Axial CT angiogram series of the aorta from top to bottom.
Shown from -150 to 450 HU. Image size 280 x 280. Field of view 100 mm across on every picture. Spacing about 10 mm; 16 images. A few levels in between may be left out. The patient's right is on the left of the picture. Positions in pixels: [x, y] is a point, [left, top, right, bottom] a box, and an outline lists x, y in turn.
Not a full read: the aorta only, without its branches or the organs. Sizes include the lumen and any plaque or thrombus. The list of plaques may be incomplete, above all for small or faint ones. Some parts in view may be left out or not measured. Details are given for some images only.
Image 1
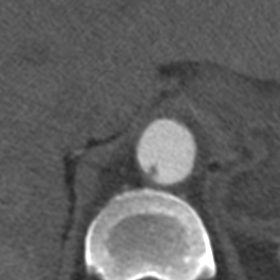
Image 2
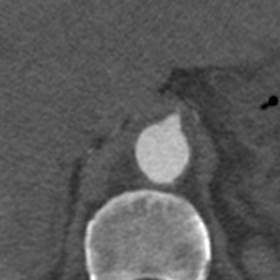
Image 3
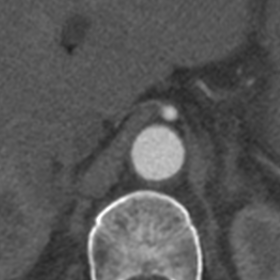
Image 3. Aorta [132, 125, 183, 180]: no aneurysm, dissection or stenosis, about 19 mm across.
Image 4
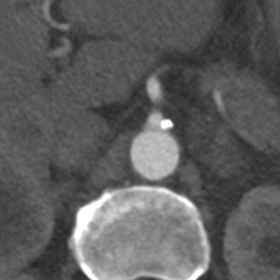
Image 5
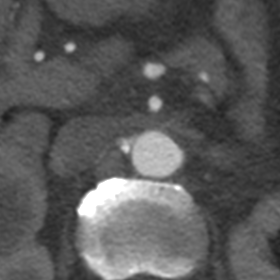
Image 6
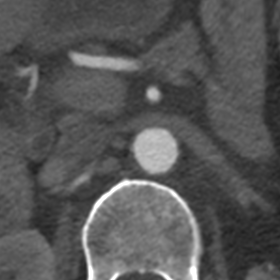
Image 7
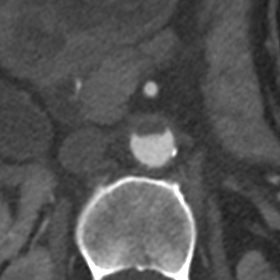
Image 7. Abdominal aorta [128, 116, 179, 167]: single lumen, without aneurysm or stenosis, about 19 mm across. Contrast-filled lumen: [154, 149]. Non-calcified plaque or thrombus: [152, 125], on the anterior side. Wall calcification: [173, 153], along the left posterior wall.
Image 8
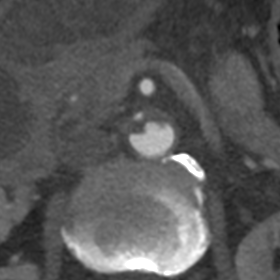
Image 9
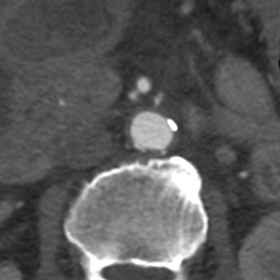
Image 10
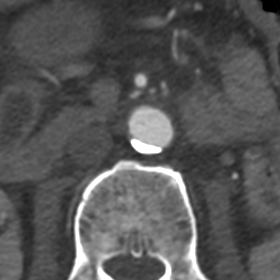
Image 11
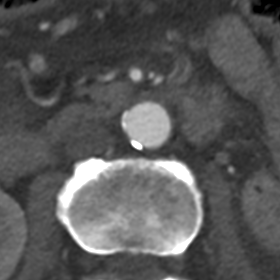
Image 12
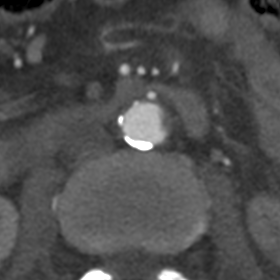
Image 8. Abdominal aorta [130, 106, 176, 158]: no aneurysm, dissection or stenosis, about 18 mm across. Contrast-filled lumen: [155, 141], along the posterior wall. Non-calcified plaque or thrombus: [151, 113], on the anterior side.
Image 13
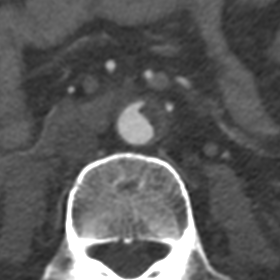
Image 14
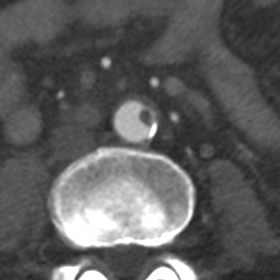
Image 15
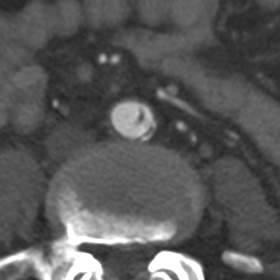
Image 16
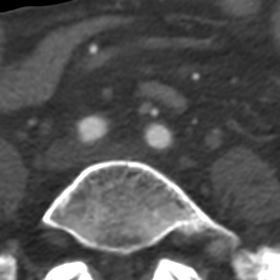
Image 13. Abdominal aorta [118, 97, 168, 147]: no aneurysm, dissection or stenosis, diameter about 18 mm. Contrast-filled lumen: [134, 127], on the right side. Non-calcified plaque or thrombus: [156, 114], along the left wall.
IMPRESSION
No aneurysm, dissection or stenosis on these images. Atherosclerosis, with calcified and non-calcified wall material.